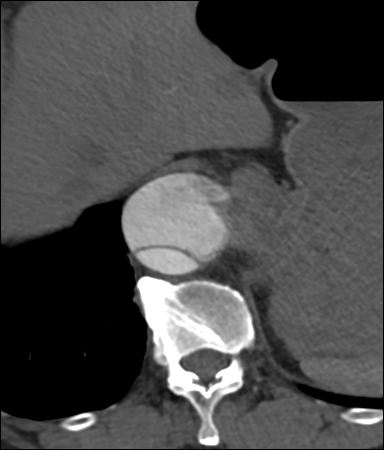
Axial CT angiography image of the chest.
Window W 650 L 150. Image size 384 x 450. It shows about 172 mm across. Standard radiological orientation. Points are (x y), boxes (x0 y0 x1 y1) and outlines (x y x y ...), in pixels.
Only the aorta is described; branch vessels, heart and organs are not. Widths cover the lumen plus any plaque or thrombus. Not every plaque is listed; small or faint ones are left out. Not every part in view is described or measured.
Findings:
Descending aorta outline (170 174 194 174 219 186 269 231 272 245 269 248 225 245 209 260 202 261 193 270 185 273 163 273 146 266 131 250 126 240 122 207 147 183): aneurysm with dissection, measuring 64 by 42 mm. True lumen: outline (151 248 181 251 192 258 197 266 185 273 163 273 152 269 136 256 138 251), on the right posterior side, about 300 HU. False lumen: outline (170 174 199 176 201 184 206 186 206 195 209 198 207 202 222 219 222 226 227 228 227 240 221 248 213 251 209 260 200 260 187 249 170 245 140 246 132 251 126 240 123 216 128 214 128 201 147 183), on the right anterior side; outline (216 186 222 189 222 200 211 200 213 192 217 191), on the left anterior side. Non-calcified wall material: (245 230), on the left side.
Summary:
Aneurysm with dissection of the descending aorta.